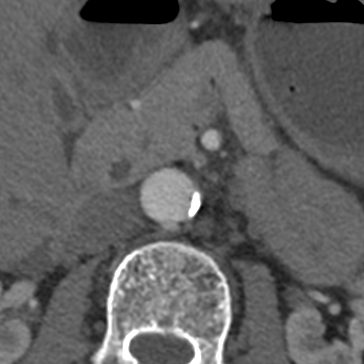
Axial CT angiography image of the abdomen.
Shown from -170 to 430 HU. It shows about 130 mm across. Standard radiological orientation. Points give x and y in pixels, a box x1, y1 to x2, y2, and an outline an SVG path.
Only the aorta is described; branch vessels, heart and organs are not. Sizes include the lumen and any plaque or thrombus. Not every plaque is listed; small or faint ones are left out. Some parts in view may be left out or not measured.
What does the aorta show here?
Abdominal aorta: x1=140 y1=168 x2=199 y2=224
- finding: not aneurysmal, dissected or narrowed
- size: diameter about 21 mm
- calcified plaque: (x=195, y=205), along the left wall